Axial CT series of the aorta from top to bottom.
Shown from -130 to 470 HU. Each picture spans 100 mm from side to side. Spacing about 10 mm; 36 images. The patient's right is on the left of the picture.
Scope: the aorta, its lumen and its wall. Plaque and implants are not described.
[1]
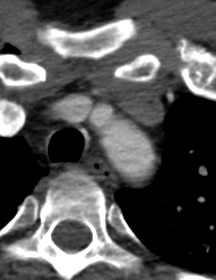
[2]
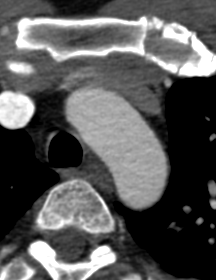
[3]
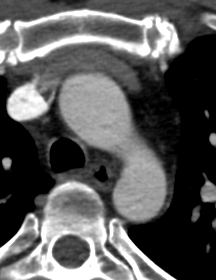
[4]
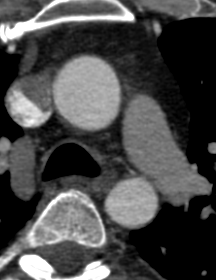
Images 1-4 pass through the ascending aorta, aortic arch and descending thoracic aorta.
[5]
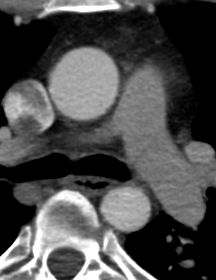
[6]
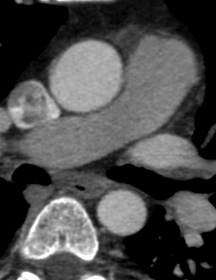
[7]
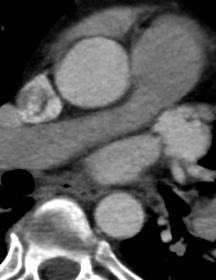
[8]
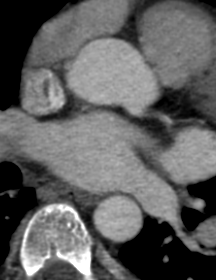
Images 5-8 pass through the ascending aorta and descending thoracic aorta.
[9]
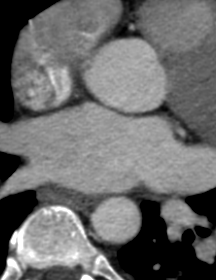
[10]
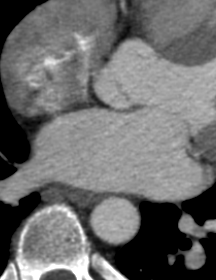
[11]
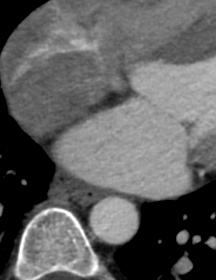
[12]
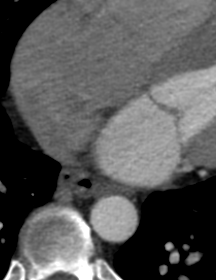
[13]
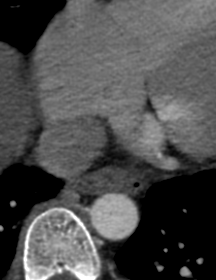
Images 9-13 pass through the proximal ascending aorta and descending thoracic aorta.
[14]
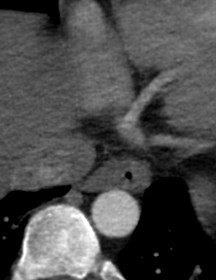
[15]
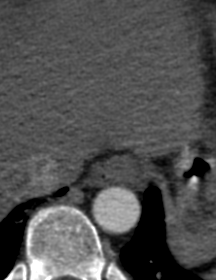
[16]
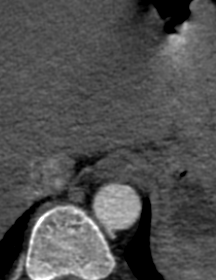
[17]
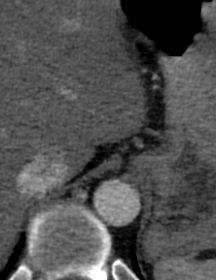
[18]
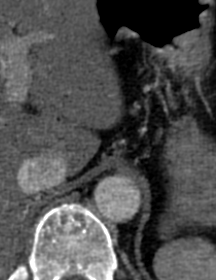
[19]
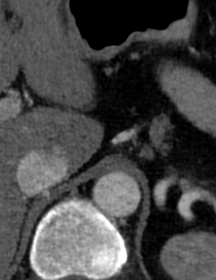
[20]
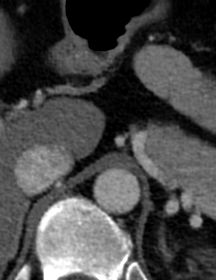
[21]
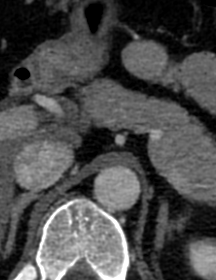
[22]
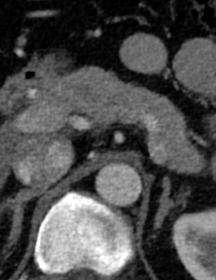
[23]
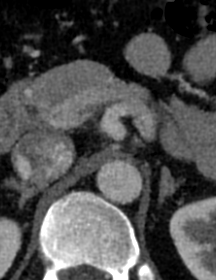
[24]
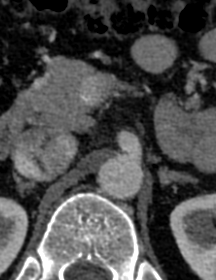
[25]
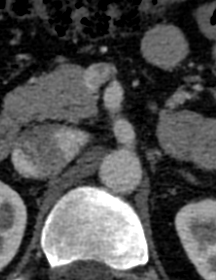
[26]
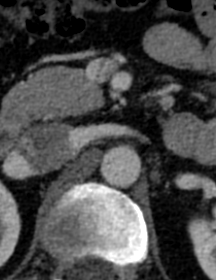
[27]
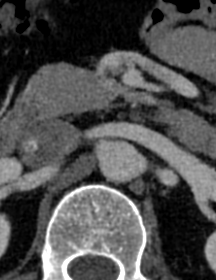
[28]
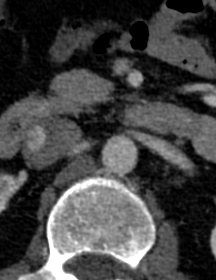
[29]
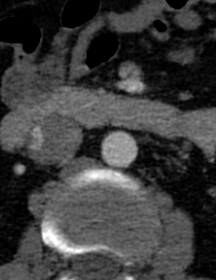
Images 27-29 pass through the abdominal aorta.
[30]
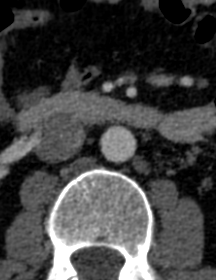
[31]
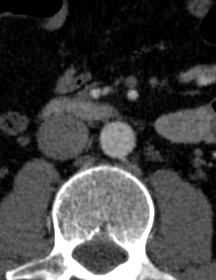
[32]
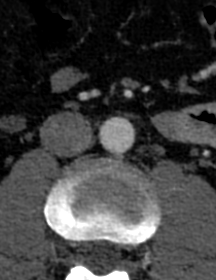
Images 30-32 pass through the abdominal aorta.
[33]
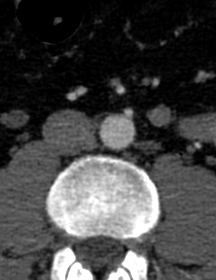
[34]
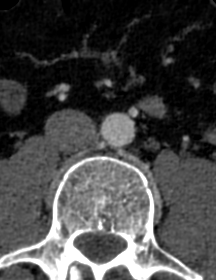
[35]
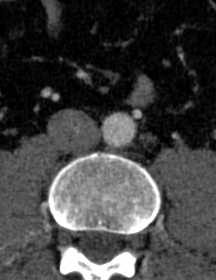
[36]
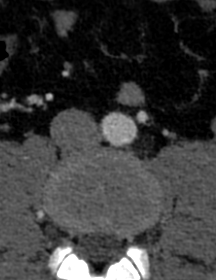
Images 33 to 36: abdominal aorta and aortic bifurcation.
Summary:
Arterial phase. Attenuation in the aorta is near 230 HU. Normal aorta; the patient is younger than 30.